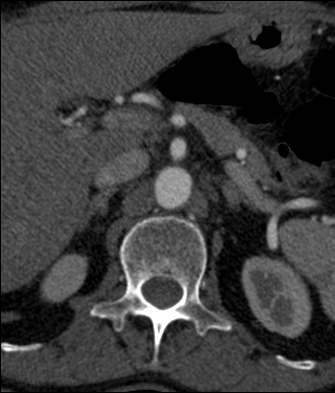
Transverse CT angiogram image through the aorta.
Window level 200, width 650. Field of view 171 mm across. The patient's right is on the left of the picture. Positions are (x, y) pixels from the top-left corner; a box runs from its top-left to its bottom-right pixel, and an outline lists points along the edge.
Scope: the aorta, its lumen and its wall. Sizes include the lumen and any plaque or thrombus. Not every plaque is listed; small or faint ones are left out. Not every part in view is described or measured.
FINDINGS
Aorta (155, 168)-(190, 207): single lumen, without aneurysm or stenosis, measuring 21 by 18 mm.
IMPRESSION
No aneurysm, dissection or stenosis here.